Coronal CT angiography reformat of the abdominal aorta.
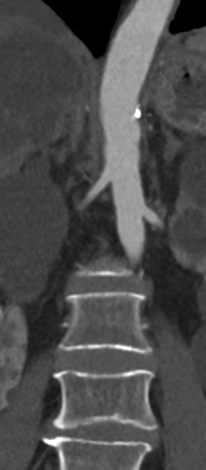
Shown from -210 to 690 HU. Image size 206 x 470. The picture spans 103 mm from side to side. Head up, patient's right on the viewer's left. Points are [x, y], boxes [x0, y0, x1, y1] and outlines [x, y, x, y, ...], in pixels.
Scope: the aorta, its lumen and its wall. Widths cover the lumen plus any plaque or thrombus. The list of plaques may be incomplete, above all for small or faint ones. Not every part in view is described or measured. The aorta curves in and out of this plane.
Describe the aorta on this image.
Aorta from the descending thoracic part to the abdominal part outline [138, 0, 173, 0, 166, 17, 167, 31, 156, 41, 136, 99, 140, 111, 140, 117, 136, 119, 140, 130, 138, 175, 148, 213, 142, 219, 141, 251, 131, 257, 120, 238, 112, 184, 101, 179, 106, 163, 106, 138, 100, 92, 113, 41]: not aneurysmal, dissected or narrowed, up to about 21 mm wide on this picture. Calcified plaque: [138, 114].